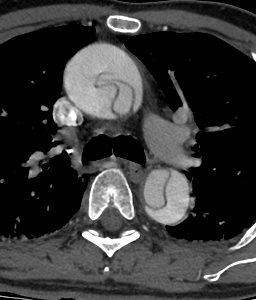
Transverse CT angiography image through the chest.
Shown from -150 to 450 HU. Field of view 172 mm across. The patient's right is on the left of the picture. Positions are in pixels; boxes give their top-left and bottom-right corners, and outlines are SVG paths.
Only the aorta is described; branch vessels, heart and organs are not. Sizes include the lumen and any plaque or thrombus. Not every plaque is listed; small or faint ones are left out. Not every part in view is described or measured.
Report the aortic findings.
Ascending aorta outline M96 44H107L118 48L123 51L135 65L141 84L140 101L135 109H130L124 113H118L113 117H99L74 106L64 82L67 65L77 53L88 46Z: aneurysm with dissection, about 51 mm across. True lumen: (x=105, y=79); (x=123, y=101), on the left posterior side. False lumen: (x=86, y=67), around most of the circumference, about 260 HU.
Descending aorta outline M156 170L176 171L186 180L188 193L191 197V205L175 222H160L146 211L147 202L144 196V188L149 175Z: dissection, 37 x 32 mm. True lumen: outline M156 170H165L168 172V176L162 187L163 204L154 208L146 201L144 188L149 175Z, on the right anterior side. False lumen: outline M171 171H176L186 180L188 197L185 199L188 200V204L184 214L181 217H177L178 220L171 223H163L153 218L146 209L158 210L166 206V186L171 177Z, along the left posterior wall, near 260 HU.
The ascending aorta is involved: Stanford type A.